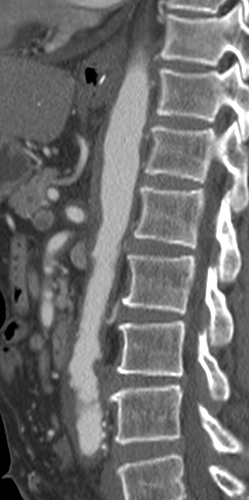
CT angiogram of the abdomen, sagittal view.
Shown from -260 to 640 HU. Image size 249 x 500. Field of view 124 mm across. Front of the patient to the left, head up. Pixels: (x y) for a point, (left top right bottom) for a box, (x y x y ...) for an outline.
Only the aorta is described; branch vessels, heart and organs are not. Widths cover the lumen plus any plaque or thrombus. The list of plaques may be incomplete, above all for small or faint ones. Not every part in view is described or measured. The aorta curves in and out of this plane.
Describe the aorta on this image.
Aorta from the diaphragm to the abdominal part outline (136 63 142 63 146 73 145 120 127 223 103 306 103 355 95 369 102 384 107 439 105 448 86 455 76 447 64 415 64 376 73 354 72 333 84 314 96 266 92 251 104 219 101 181 109 121 128 70): not aneurysmal, dissected or narrowed, up to about 20 mm wide on this picture. Non-calcified plaque or thrombus: outline (68 371 71 374 69 384 72 388 75 387 78 398 83 402 76 421 78 442 69 432 64 415 64 396 62 394 64 376); (95 364); (101 399).